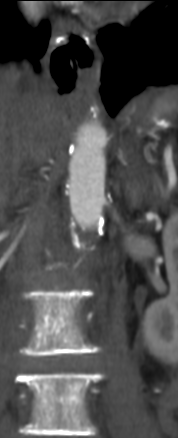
CT angiogram of the abdomen, coronal view.
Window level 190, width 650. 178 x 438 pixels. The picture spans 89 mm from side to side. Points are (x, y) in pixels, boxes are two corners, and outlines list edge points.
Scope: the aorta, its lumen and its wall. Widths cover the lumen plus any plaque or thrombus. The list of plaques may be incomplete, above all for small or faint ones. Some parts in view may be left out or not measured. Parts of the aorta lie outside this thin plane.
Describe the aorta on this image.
Abdominal aorta (65, 109)-(110, 250): single lumen, without aneurysm or stenosis, up to about 18 mm wide on this picture. Contrast-filled lumen: outline (91, 121) (97, 122) (107, 138) (102, 148) (104, 156) (103, 195) (106, 201) (102, 205) (98, 223) (81, 227) (77, 221) (78, 218) (72, 214) (70, 208) (69, 164) (77, 152) (76, 134) (81, 126). Non-calcified wall material: (87, 235), about 70 HU. Calcified plaque: (71, 149); (101, 222).